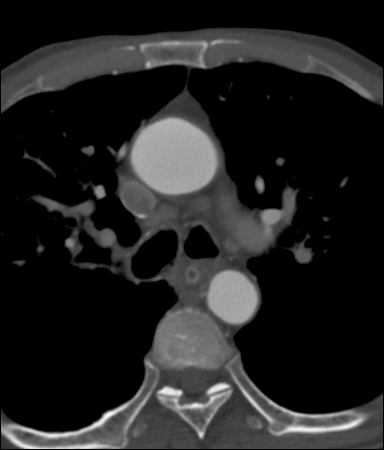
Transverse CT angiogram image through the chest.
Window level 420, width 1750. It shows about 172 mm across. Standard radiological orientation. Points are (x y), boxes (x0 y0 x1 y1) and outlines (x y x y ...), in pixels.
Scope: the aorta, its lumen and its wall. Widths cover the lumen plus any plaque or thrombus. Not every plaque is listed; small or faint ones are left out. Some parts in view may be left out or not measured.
Findings:
Ascending aorta (131 117 218 194): borderline calibre; not dissected or narrowed, 39 x 34 mm. Contrast-filled lumen: near 660 HU.
Descending aorta (207 270 257 323): not aneurysmal, dissected or narrowed, diameter about 23 mm.
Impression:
Borderline calibre of the ascending aorta.